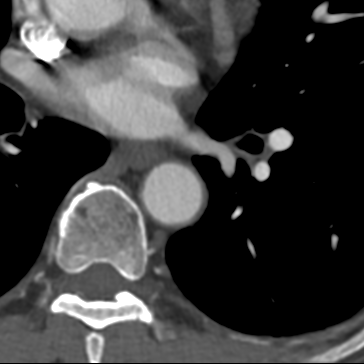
Transverse CT angiogram image through the chest.
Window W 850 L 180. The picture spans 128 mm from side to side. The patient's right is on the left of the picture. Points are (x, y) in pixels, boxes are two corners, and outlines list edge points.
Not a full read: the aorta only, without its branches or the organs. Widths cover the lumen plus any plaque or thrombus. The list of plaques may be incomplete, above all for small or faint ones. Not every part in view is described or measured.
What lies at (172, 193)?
Lumen of the descending aorta.
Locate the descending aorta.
Outline (166, 162) (187, 168) (201, 187) (201, 203) (184, 222) (160, 222) (149, 213) (143, 201) (143, 189) (149, 174).
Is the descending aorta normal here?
Not aneurysmal, dissected or narrowed.
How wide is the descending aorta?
22 x 21 mm.
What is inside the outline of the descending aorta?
Lumen: near 330 HU.